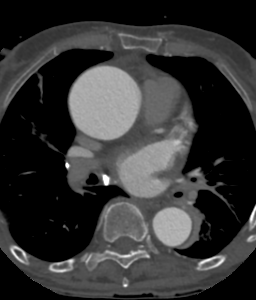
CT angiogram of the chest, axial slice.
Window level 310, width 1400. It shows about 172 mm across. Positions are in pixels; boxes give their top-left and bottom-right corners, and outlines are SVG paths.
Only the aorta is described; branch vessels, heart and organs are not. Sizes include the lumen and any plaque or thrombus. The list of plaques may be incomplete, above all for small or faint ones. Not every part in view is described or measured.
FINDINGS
Proximal ascending aorta outline M101 66L114 67L126 73L135 83L140 95L137 113L131 125L121 135L109 139L91 136L80 129L74 121L69 103L72 88L78 79L87 71Z: aneurysmal dilatation, 49 x 47 mm. Lumen: about 530 HU.
Descending thoracic aorta outline M166 208H177L182 210L190 219V230L187 237L176 245L164 243L157 236L153 227L155 216Z: single lumen, without aneurysm or stenosis, diameter about 26 mm.
Summary:
Aneurysm of the proximal ascending aorta.